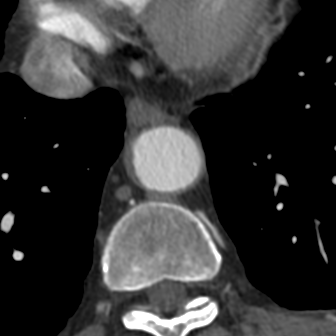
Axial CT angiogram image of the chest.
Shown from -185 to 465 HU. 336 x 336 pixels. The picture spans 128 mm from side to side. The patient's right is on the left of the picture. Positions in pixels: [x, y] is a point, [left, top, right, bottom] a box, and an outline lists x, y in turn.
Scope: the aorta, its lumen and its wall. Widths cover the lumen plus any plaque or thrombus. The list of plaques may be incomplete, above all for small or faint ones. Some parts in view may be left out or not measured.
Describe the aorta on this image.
Descending aorta: [124, 126, 200, 192]
- finding: no aneurysm, dissection or stenosis
- size: short axis about 25 mm (oblique cut)
- non-calcified wall material: outline [128, 145, 133, 154, 131, 163, 138, 179, 136, 181, 124, 167, 124, 152], along the right wall, about 40 HU